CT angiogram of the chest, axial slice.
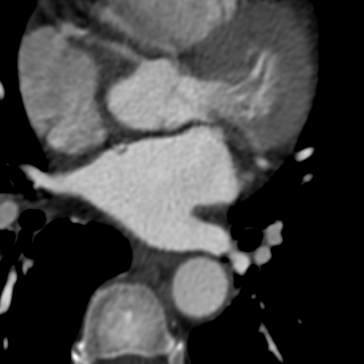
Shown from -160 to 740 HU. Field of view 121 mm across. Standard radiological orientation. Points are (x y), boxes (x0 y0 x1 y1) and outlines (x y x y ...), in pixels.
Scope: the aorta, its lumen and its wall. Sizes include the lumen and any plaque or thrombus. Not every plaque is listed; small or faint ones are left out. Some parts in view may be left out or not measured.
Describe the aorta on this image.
Proximal ascending aorta (109 59 200 129): normal, about 22 mm wide, cut at a slant.
Descending thoracic aorta (171 256 228 318): normal, about 20 mm across.